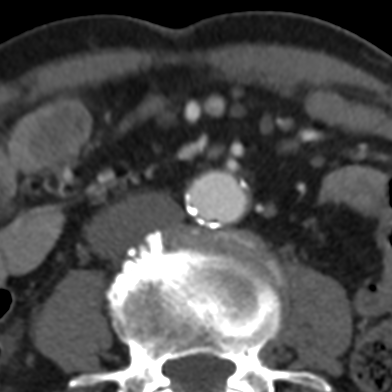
Axial CT angiogram image of the abdomen.
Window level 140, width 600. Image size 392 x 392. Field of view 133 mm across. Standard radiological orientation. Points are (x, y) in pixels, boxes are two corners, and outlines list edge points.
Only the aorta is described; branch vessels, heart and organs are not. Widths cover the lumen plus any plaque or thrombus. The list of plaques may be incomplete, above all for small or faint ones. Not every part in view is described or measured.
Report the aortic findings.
Abdominal aorta: outline (211, 173) (229, 175) (241, 181) (249, 193) (249, 211) (217, 229) (201, 225) (187, 211) (187, 193) (197, 181)
- finding: no aneurysm, dissection or stenosis
- size: measuring 22 by 18 mm
- contrast-filled lumen: outline (211, 173) (229, 175) (245, 199) (239, 215) (229, 221) (220, 221) (217, 217) (206, 219) (193, 203) (195, 183), about 250 HU
- wall calcification: (192, 211), along the right wall; (213, 225), along the right posterior wall